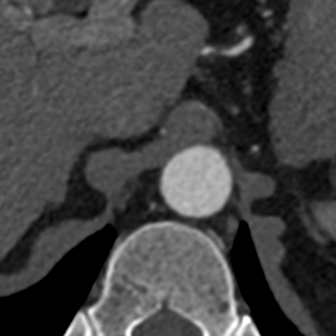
Axial CT angiogram image of the aorta.
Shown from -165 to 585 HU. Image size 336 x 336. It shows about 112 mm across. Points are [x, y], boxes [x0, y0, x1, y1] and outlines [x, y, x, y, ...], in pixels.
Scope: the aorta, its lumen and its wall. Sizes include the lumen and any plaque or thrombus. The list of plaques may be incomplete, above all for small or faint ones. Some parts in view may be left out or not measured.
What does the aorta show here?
Aorta [163, 147, 230, 214]: single lumen, without aneurysm or stenosis, measuring 24 by 23 mm.